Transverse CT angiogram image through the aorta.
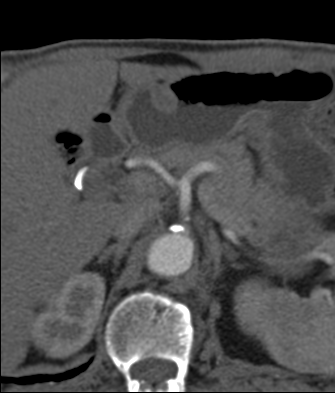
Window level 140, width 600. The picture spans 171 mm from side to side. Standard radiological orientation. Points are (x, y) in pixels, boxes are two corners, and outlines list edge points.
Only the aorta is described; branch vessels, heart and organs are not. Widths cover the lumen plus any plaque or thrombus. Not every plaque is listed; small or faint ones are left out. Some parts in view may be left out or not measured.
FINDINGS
Aorta outline (175, 225) (181, 225) (184, 228) (184, 235) (192, 243) (190, 264) (177, 274) (160, 273) (149, 263) (149, 255) (153, 244) (161, 237) (168, 236): no aneurysm, dissection or stenosis, diameter about 23 mm. Contrast-filled lumen: about 220 HU. Wall calcification: (176, 228), on the anterior side.
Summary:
No aneurysm, dissection or stenosis here. Calcified plaque.